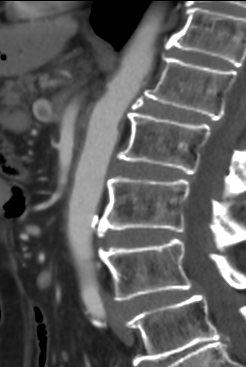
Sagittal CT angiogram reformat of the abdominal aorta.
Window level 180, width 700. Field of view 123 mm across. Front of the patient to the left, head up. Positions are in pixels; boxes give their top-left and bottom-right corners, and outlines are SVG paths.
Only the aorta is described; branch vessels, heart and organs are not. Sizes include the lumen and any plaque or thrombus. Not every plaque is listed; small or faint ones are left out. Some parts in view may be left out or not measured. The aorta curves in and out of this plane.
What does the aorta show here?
Aorta from the diaphragm to the abdominal part outline M150 16H158V30L164 36L160 48L153 50L145 85L120 120L124 123L120 140L106 168L90 260L95 262L94 277L105 309L93 317L82 309L79 268L62 231L63 218L91 112Z: not aneurysmal, dissected or narrowed, only partly in this plane. Non-calcified wall material: (x=158, y=40), near 10 HU. Calcified plaque: (x=95, y=219).